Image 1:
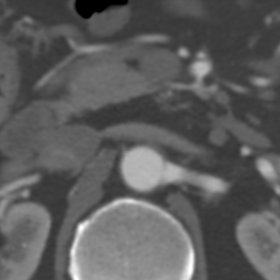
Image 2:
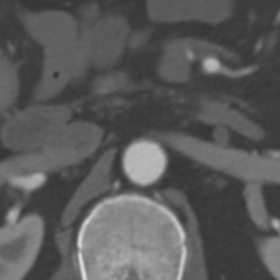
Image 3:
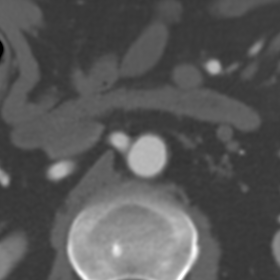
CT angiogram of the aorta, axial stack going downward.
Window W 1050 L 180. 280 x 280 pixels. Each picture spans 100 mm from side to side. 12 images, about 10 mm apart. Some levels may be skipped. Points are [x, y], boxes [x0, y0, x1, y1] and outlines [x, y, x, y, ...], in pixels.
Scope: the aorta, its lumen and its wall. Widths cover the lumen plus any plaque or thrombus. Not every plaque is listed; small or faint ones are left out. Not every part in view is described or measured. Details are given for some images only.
Image 2. Abdominal aorta outline [135, 142, 153, 142, 161, 148, 164, 167, 153, 182, 139, 184, 124, 169, 124, 153]: single lumen, without aneurysm or stenosis, diameter about 15 mm.
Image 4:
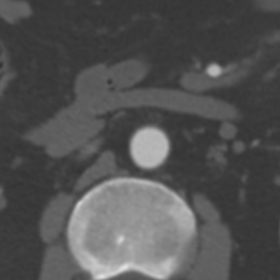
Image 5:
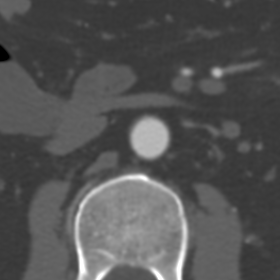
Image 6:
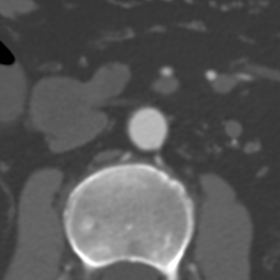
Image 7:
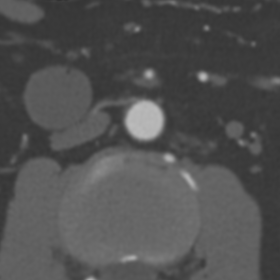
Image 4. Abdominal aorta outline [145, 127, 161, 131, 168, 142, 166, 156, 153, 167, 141, 167, 132, 156, 132, 138]: no aneurysm, dissection or stenosis, measuring 15 by 13 mm.
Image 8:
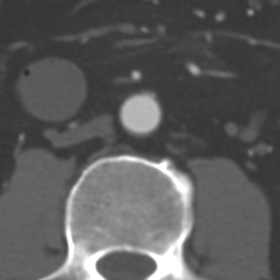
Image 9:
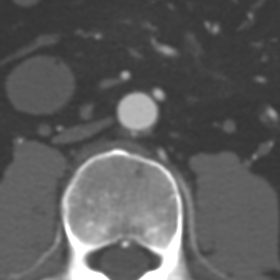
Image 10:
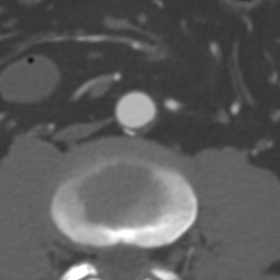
Image 8. Abdominal aorta outline [136, 95, 153, 95, 164, 108, 164, 124, 151, 137, 135, 137, 122, 124, 122, 107]: not aneurysmal, dissected or narrowed, 16 x 15 mm. Lumen: [140, 113].
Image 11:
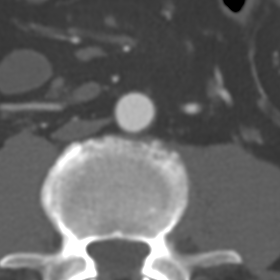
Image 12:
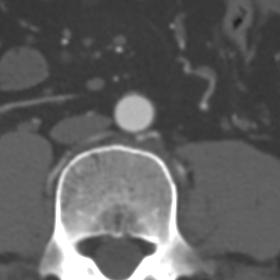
Image 11. Abdominal aorta outline [128, 89, 143, 89, 157, 103, 157, 118, 147, 130, 125, 130, 115, 118, 115, 103]: not aneurysmal, dissected or narrowed, measuring 16 by 15 mm. Lumen: [134, 112].
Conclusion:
No aneurysm, dissection or stenosis on these images. Atherosclerosis, with non-calcified plaque or thrombus.